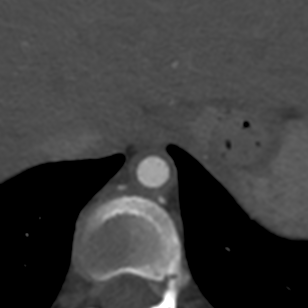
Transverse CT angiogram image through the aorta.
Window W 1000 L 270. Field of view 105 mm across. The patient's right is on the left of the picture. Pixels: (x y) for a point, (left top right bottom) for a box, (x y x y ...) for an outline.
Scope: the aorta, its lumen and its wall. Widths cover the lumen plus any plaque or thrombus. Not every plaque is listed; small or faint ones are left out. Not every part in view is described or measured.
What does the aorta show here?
Aorta outline (148 157 158 157 168 167 168 177 160 185 144 185 138 179 138 167): no aneurysm, dissection or stenosis, 11 x 10 mm.